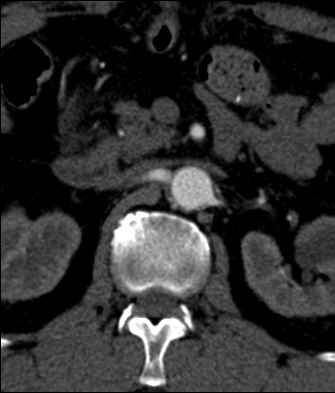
CT angiogram of the abdomen, axial slice.
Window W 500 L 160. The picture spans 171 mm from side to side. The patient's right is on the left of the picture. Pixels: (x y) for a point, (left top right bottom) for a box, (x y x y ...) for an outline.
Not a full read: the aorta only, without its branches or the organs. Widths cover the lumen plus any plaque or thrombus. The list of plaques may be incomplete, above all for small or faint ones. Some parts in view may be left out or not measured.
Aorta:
Abdominal aorta (172 168 211 209): no aneurysm, dissection or stenosis, measuring 22 by 20 mm.
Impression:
No aneurysm, dissection or stenosis here.